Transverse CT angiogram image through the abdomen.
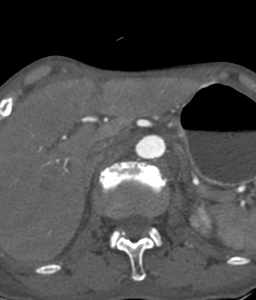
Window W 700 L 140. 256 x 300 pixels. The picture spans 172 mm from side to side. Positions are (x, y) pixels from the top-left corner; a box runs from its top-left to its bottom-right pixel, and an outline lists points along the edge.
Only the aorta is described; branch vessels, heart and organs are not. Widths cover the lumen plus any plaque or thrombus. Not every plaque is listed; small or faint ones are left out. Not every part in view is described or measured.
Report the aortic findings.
[{"segment": "abdominal aorta", "location": "(137, 136)-(163, 157)", "finding": "not aneurysmal, dissected or narrowed", "size": "short axis about 14 mm (oblique cut)"}]